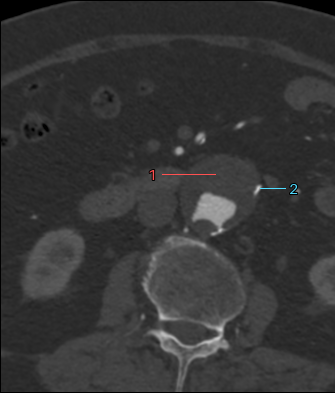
Transverse CT angiogram image through the abdomen.
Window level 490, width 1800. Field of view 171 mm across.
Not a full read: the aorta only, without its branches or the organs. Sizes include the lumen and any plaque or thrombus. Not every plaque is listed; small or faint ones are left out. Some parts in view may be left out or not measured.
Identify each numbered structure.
1. Non-calcified plaque or thrombus in the abdominal aorta.
2. Wall calcification in the abdominal aorta.
Aneurysm of the abdominal aorta. Calcified and non-calcified wall material.